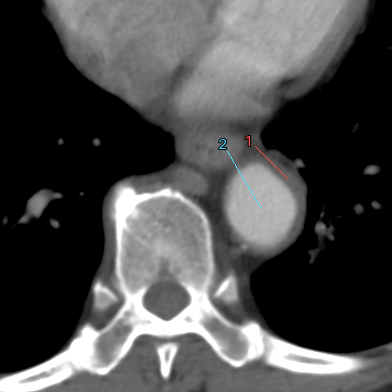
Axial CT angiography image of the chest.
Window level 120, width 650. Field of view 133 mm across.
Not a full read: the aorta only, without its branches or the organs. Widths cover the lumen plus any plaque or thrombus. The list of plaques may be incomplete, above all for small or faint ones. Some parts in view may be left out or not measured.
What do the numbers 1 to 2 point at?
1. Non-calcified wall material in the descending aorta.
2. Contrast-filled lumen of the descending aorta.
No aneurysm, dissection or stenosis here. Atherosclerosis, with non-calcified plaque or thrombus.